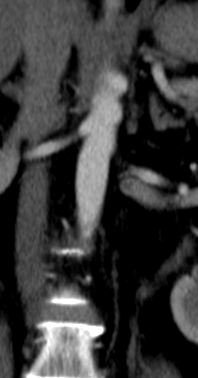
CT angiography of the abdomen, coronal view.
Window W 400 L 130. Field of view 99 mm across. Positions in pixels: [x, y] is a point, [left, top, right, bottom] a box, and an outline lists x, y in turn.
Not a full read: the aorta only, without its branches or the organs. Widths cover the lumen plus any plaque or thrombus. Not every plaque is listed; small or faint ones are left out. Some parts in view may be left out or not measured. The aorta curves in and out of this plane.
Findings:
Abdominal aorta outline [106, 72, 120, 74, 123, 79, 123, 89, 116, 99, 121, 116, 113, 125, 113, 146, 95, 225, 88, 235, 82, 235, 75, 197, 76, 175, 88, 137, 84, 133, 84, 122, 92, 113, 97, 92, 108, 85, 104, 80]: single lumen, without aneurysm or stenosis, only partly in this plane.
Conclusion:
No aneurysm, dissection or stenosis here.